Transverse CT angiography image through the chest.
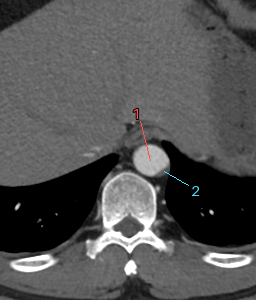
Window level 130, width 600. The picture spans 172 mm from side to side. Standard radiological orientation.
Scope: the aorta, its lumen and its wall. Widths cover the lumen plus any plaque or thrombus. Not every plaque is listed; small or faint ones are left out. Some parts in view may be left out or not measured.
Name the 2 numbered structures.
1. Contrast-filled lumen of the descending thoracic aorta.
2. Non-calcified wall material in the descending thoracic aorta.
No aneurysm, dissection or stenosis here. Atherosclerosis, with non-calcified plaque or thrombus.